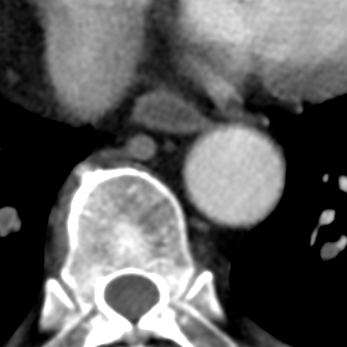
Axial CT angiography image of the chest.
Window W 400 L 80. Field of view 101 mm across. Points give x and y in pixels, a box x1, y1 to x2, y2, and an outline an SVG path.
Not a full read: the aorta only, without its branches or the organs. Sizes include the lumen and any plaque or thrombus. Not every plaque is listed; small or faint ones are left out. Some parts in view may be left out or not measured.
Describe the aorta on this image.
[{"segment": "descending thoracic aorta", "location": "outline M230 127L256 134L270 146L279 162L277 195L251 221H224L212 216L188 185V165L195 149L214 132Z", "finding": "no aneurysm, dissection or stenosis", "size": "about 27 mm across", "contrast-filled lumen": "near 190 HU"}]